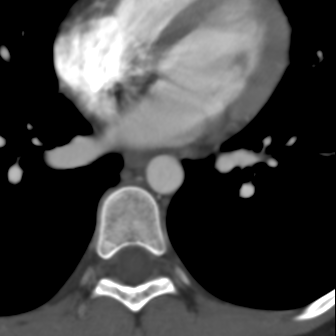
Transverse CT angiography image through the chest.
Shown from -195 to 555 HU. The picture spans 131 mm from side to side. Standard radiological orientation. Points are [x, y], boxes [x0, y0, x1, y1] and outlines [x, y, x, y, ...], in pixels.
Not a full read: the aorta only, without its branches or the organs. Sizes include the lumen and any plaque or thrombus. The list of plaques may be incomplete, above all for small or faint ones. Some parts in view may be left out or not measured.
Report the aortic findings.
[{"segment": "descending thoracic aorta", "location": "[147, 156, 181, 191]", "finding": "no aneurysm, dissection or stenosis", "size": "measuring 14 by 13 mm", "lumen": "near 280 HU"}]